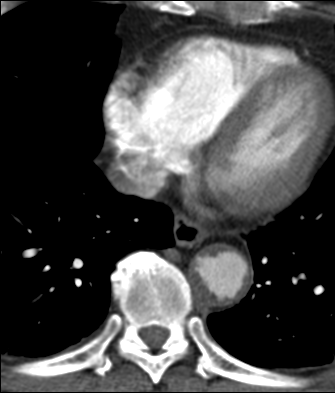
Axial CT angiography image of the chest.
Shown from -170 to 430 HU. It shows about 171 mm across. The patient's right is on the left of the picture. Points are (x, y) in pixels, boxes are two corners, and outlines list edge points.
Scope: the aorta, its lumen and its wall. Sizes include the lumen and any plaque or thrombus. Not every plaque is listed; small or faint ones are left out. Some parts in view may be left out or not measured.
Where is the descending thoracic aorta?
(190, 246)-(249, 304).
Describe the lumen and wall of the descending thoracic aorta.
Lumen: outline (223, 253) (237, 255) (244, 263) (245, 274) (240, 287) (236, 288) (233, 295) (224, 295) (220, 299) (214, 290) (210, 290) (208, 283) (200, 275) (197, 259) (216, 258). Non-calcified wall material: (202, 289), along the right posterior wall; (212, 252), on the anterior side.
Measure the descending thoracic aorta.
About 31 mm across.
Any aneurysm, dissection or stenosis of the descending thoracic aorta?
Mild dilatation; no dissection or stenosis.